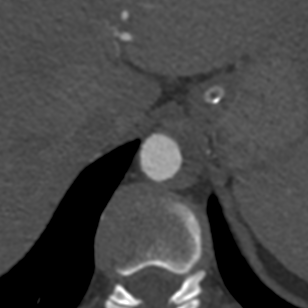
CT angiogram of the aorta, axial slice.
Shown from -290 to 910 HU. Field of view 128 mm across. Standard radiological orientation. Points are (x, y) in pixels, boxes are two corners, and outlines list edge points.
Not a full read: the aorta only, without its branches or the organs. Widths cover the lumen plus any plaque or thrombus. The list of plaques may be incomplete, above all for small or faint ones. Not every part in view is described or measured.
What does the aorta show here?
Aorta (139, 127)-(204, 189): dissection, with two lumens, 27 x 26 mm. True lumen: (160, 157), on the right side. False lumen: (192, 156), on the left side, near 40 HU.